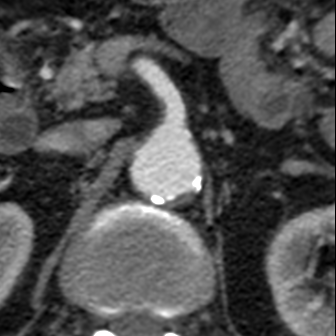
Axial CT angiography image of the aorta.
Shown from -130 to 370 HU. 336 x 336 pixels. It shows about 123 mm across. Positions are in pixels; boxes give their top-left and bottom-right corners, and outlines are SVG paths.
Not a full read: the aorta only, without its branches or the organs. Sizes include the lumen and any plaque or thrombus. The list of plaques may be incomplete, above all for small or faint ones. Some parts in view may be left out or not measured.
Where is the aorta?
x1=132 y1=125 x2=203 y2=203.
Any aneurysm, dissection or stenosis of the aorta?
Not aneurysmal, dissected or narrowed.
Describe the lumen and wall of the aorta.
Lumen: outline M158 127H171L177 136L187 139L195 147L199 157V174L191 175L192 184L174 194L154 192L147 195L132 178L134 160L138 155L150 153L147 142Z. Calcified plaque: (x=157, y=200), along the posterior wall.
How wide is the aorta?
About 27 mm across.